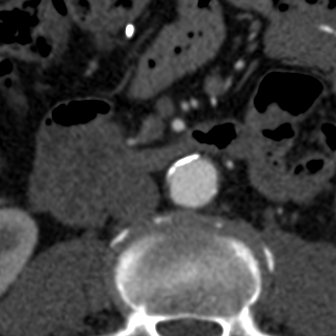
Axial CT angiography image of the abdomen.
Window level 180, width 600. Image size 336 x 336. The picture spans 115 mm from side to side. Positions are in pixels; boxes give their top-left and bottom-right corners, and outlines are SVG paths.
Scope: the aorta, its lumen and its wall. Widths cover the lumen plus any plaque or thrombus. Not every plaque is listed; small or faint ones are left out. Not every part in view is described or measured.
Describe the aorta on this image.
Abdominal aorta: x1=163 y1=155 x2=217 y2=209
- finding: no aneurysm, dissection or stenosis
- size: measuring 19 by 18 mm
- lumen: outline M197 157L205 159L215 169V193L205 203L187 207L171 196L167 176Z, near 290 HU
- calcified plaque: (x=187, y=159), on the right anterior side